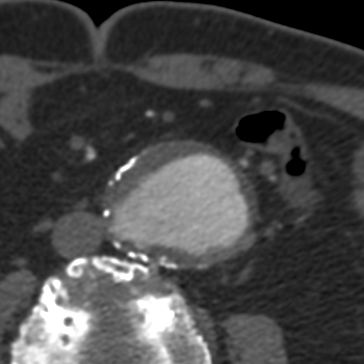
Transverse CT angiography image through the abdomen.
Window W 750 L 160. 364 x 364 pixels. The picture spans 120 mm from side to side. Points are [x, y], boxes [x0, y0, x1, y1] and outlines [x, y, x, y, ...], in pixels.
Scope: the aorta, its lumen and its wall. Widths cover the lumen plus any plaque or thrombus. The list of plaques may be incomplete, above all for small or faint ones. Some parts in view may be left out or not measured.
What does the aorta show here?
Abdominal aorta [106, 146, 251, 263]: aneurysmal, short axis about 39 mm (oblique cut). Patent lumen: [191, 203]. Non-calcified plaque or thrombus: outline [115, 232, 120, 232, 122, 238, 134, 240, 140, 251, 125, 249, 114, 237], on the right posterior side; outline [168, 146, 206, 146, 231, 159, 249, 185, 251, 204, 246, 205, 238, 192, 238, 183, 227, 164, 206, 154, 195, 154, 175, 160, 151, 174, 115, 211, 107, 208, 108, 188, 128, 169, 137, 167, 142, 162, 141, 155], on the anterior side; outline [143, 242, 179, 246, 197, 254, 208, 246, 220, 244, 225, 251, 208, 259, 168, 261, 165, 255, 150, 259, 142, 251], on the posterior side. Wall calcification: [106, 213], along the right wall; [117, 245], on the right posterior side; [124, 168], along the right anterior wall.